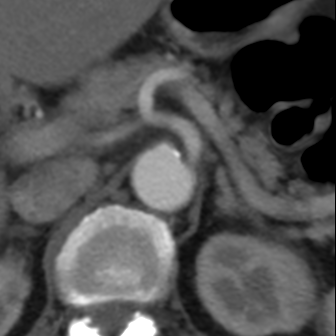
Axial CT angiography image of the abdomen.
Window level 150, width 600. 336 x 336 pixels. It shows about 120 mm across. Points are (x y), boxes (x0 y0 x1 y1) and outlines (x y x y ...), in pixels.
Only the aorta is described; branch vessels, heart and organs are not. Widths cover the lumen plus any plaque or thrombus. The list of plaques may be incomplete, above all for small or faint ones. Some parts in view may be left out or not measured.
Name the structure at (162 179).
Contrast-filled lumen of the abdominal aorta.
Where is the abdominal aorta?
(134 148 191 209).
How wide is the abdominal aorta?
About 21 mm across.
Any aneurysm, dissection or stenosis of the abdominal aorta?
No aneurysm, dissection or stenosis.
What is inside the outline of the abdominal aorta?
Contrast-filled lumen: near 250 HU.